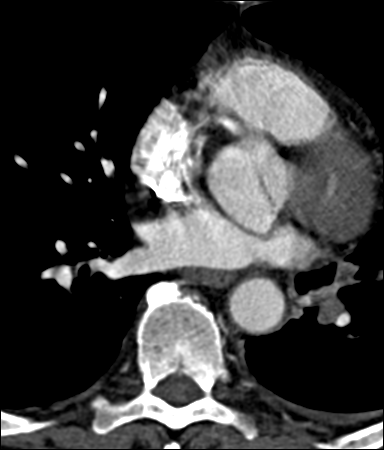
Axial CT angiography image of the chest.
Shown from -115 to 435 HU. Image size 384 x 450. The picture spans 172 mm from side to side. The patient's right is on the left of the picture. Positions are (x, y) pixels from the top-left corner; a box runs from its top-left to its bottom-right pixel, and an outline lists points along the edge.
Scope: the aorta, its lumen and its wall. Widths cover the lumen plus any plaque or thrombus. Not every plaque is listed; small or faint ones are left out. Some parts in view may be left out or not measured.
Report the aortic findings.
Descending aorta outline (252, 279) (269, 281) (282, 297) (281, 317) (265, 330) (249, 330) (234, 318) (231, 311) (231, 297) (241, 284): single lumen, without aneurysm or stenosis, measuring 24 by 23 mm.